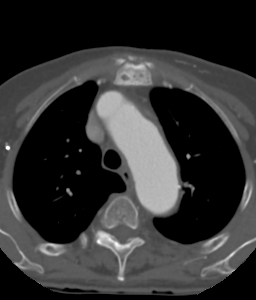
Axial CT angiogram image of the upper chest.
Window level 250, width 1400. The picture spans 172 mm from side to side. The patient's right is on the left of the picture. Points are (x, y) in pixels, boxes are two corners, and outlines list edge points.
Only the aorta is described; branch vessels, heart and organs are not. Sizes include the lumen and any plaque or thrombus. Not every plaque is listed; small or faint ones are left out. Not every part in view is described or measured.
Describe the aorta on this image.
Aortic arch outline (107, 92) (117, 92) (127, 102) (143, 107) (159, 124) (161, 139) (175, 164) (176, 178) (180, 184) (173, 205) (163, 212) (154, 212) (144, 206) (140, 201) (128, 161) (112, 139) (105, 120) (98, 114) (98, 101): partly aneurysmal, cut lengthwise, about 31 mm wide. Non-calcified wall material: (145, 113), near 80 HU.